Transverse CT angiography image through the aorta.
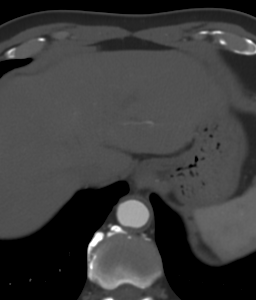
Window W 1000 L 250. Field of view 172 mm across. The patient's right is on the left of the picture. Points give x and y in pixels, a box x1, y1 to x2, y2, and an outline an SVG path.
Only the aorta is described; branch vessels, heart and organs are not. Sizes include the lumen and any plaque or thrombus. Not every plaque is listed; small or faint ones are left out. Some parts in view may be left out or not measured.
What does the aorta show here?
Aorta outline M132 194L145 198L149 202L152 210L151 222L139 233L127 232L117 218V208L120 202Z: no aneurysm, dissection or stenosis, about 25 mm across. Lumen: outline M130 199L141 202L149 212L147 221L140 227L124 226L117 218L118 206Z, about 400 HU. Non-calcified plaque or thrombus: (x=137, y=230), on the posterior side.